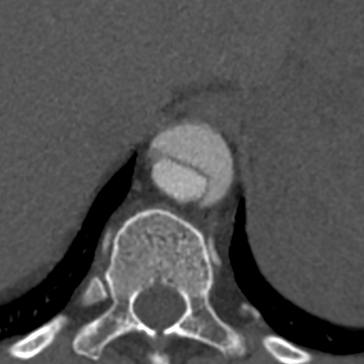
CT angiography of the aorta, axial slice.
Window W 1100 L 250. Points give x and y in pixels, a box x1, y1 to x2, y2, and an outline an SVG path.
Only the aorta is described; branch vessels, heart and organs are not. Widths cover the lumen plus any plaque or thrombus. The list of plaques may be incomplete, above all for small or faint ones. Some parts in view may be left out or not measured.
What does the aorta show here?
Aorta: x1=152 y1=121 x2=231 y2=205
- finding: dissection, with two lumens
- true lumen: outline M158 159L186 167L202 185V196L180 203L176 192L169 196L161 190L152 177Z, on the right posterior side, about 420 HU
- false lumen: outline M183 122L206 123L221 136L229 151L231 181L225 194L213 203H207L203 185L195 175L197 167L183 166L172 156L170 159L154 157V138L161 131Z, on the left anterior side, near 330 HU